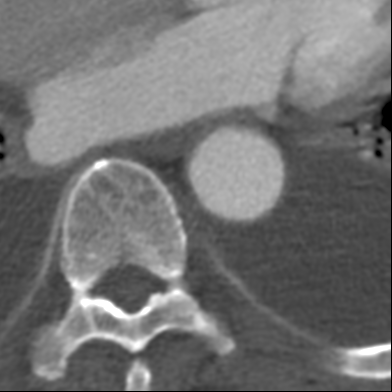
Axial CT angiography image of the chest.
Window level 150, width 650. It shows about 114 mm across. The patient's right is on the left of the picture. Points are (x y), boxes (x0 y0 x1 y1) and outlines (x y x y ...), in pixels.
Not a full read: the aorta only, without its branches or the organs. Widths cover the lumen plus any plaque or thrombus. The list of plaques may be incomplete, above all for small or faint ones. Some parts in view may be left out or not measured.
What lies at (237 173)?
Lumen of the descending thoracic aorta.
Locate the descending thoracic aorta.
(190 128 283 219).
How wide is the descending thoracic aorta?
Measuring 28 by 26 mm.
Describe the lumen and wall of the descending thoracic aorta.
Lumen: about 260 HU.
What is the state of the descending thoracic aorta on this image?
No aneurysm, dissection or stenosis.